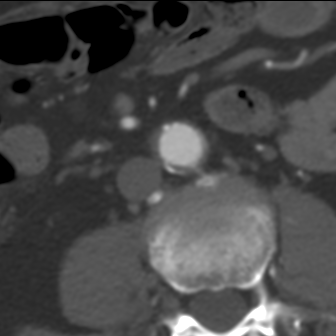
CT angiography of the abdomen, axial slice.
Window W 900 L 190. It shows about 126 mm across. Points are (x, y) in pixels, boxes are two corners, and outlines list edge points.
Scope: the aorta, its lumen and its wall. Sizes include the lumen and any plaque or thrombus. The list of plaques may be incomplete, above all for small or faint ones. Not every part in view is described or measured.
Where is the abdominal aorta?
Outline (173, 118) (193, 123) (200, 134) (200, 163) (194, 169) (169, 170) (153, 152) (151, 140) (155, 130) (164, 121).
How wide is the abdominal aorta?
Measuring 21 by 19 mm.
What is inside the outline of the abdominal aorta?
Patent lumen: (180, 145), about 360 HU. Non-calcified wall material: outline (160, 124) (164, 130) (159, 138) (159, 154) (165, 160) (163, 164) (157, 160) (151, 147) (153, 134), along the right wall.
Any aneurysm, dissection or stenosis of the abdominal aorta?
Single lumen, without aneurysm or stenosis.